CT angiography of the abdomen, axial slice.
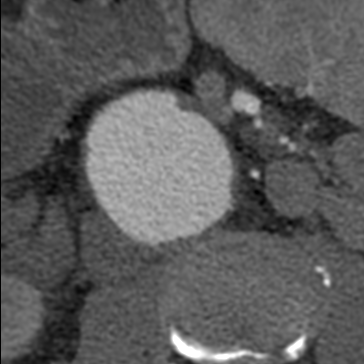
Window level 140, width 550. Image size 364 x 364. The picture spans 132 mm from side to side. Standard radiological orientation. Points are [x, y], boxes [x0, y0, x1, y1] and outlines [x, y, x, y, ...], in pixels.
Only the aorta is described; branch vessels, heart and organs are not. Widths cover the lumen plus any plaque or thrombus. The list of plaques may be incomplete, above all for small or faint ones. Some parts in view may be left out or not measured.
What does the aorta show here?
[{"segment": "abdominal aorta", "location": "[82, 88, 236, 243]", "finding": "aneurysmal dilatation", "size": "59 x 52 mm", "lumen": "about 210 HU", "non-calcified wall material": "[85, 152], on the right side; [183, 105], on the anterior side"}]